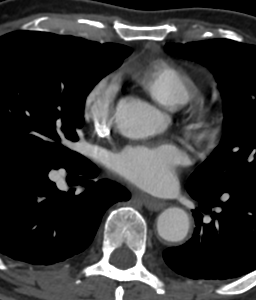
CT angiography of the chest, axial slice.
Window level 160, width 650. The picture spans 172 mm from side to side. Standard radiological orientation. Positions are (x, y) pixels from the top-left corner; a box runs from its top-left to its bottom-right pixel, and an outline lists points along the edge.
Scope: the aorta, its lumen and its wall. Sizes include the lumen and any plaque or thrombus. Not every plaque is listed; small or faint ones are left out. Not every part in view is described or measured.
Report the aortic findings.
Descending aorta outline (170, 208) (182, 210) (188, 215) (191, 221) (191, 231) (188, 237) (179, 243) (169, 243) (163, 240) (157, 231) (157, 221) (160, 215): not aneurysmal, dissected or narrowed, about 24 mm across.